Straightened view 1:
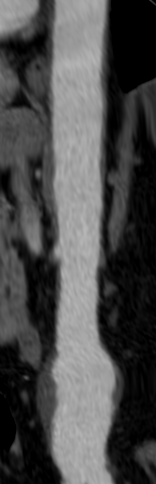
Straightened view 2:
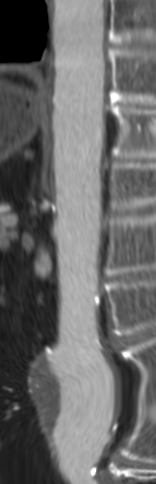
Straightened (curved planar) CT angiogram reformats of the aorta in two planes at right angles.
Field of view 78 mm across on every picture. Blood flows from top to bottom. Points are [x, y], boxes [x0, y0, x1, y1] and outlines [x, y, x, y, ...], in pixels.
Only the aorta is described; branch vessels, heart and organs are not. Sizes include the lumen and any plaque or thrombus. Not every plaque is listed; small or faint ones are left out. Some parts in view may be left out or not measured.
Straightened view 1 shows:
Aorta from the descending thoracic part to the abdominal part [47, 0, 107, 328]: no aneurysm, dissection or stenosis, up to about 28 mm wide on this picture. Non-calcified wall material: [51, 49]; [52, 4]; [103, 76].
Abdominal aorta [36, 325, 120, 483]: aneurysmal dilatation, greatest width here about 40 mm. Non-calcified wall material: outline [56, 349, 58, 355, 51, 369, 53, 379, 57, 384, 55, 392, 57, 403, 52, 417, 53, 432, 50, 445, 44, 428, 44, 417, 37, 403, 40, 397, 36, 390, 39, 388, 37, 383, 39, 372]; outline [115, 370, 118, 372, 120, 387, 117, 395, 119, 399, 113, 410, 111, 394, 115, 382].
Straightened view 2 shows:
Aorta from the descending thoracic part to the abdominal part [47, 0, 108, 339]: no aneurysm, dissection or stenosis, up to about 26 mm wide on this picture. Non-calcified wall material: [51, 10]; [53, 80]. Wall calcification: [96, 299].
Abdominal aorta [25, 318, 117, 483]: aneurysm, greatest width here about 41 mm. Patent lumen: [84, 401]. Non-calcified wall material: [50, 389]; [53, 457]. Wall calcification: [49, 351]; [93, 471].
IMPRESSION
Aneurysm of the abdominal aorta. Calcified and non-calcified wall material.